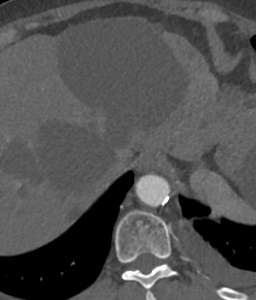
Transverse CT angiography image through the aorta.
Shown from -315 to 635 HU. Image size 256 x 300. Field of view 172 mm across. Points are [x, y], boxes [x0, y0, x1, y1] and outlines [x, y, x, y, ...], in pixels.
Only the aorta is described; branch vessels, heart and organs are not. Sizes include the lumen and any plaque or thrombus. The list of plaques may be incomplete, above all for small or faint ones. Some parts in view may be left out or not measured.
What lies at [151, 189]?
Contrast-filled lumen of the aorta.
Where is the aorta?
Outline [146, 175, 160, 177, 167, 183, 168, 200, 162, 205, 150, 205, 144, 202, 137, 194, 136, 184].
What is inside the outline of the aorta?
Contrast-filled lumen: near 340 HU. Wall calcification: [166, 199], along the left posterior wall.
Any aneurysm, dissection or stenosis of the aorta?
No aneurysm, dissection or stenosis.
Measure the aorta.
24 x 20 mm.